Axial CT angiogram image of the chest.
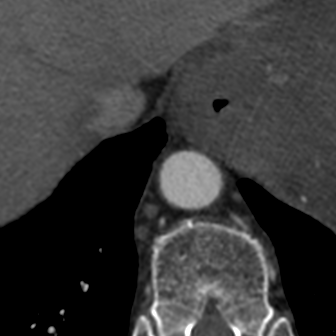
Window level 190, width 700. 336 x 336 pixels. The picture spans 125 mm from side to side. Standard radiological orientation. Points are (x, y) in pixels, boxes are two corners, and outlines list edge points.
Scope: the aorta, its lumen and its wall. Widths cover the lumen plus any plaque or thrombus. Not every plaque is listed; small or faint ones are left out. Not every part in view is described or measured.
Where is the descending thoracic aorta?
(162, 153)-(219, 206).
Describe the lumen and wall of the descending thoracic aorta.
Contrast-filled lumen: near 280 HU.
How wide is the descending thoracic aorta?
About 21 mm across.
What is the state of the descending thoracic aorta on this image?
No aneurysm, dissection or stenosis.